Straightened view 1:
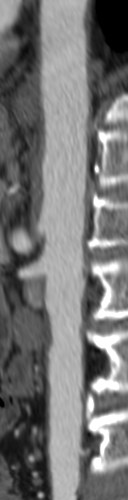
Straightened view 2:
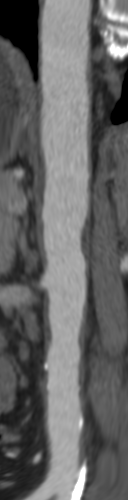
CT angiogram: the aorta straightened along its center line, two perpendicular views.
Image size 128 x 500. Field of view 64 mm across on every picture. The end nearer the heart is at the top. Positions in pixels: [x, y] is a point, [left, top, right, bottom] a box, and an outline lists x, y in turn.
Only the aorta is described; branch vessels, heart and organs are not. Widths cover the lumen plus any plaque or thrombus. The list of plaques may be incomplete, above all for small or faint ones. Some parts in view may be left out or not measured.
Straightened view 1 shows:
[{"segment": "aorta from the descending thoracic part to the abdominal part", "location": "[37, 0, 92, 499]", "finding": "single lumen, without aneurysm or stenosis", "size": "greatest width here about 26 mm", "non-calcified plaque or thrombus": "[42, 130]; [47, 397]; [48, 336]"}]
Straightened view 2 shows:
[{"segment": "aorta from the descending thoracic part to the abdominal part", "location": "[35, 0, 92, 499]", "finding": "not aneurysmal, dissected or narrowed", "size": "up to about 26 mm wide on this picture", "non-calcified plaque or thrombus": "[42, 178]; [47, 334]", "calcified plaque": "[77, 493]; [80, 423]"}]
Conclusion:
No aneurysm, dissection or stenosis here. Atherosclerosis, with calcified and non-calcified wall material.